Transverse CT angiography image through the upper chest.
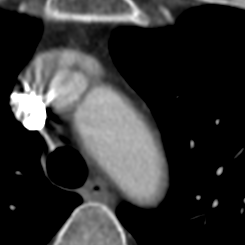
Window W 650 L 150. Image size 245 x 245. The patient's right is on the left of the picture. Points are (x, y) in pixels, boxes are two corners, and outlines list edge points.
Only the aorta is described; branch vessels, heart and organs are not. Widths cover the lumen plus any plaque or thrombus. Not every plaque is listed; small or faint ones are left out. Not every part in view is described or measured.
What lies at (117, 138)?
Lumen of the aortic arch.
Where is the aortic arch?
Outline (64, 70) (80, 70) (87, 75) (91, 84) (110, 86) (133, 107) (145, 123) (161, 153) (161, 186) (154, 200) (139, 202) (130, 198) (86, 151) (75, 126) (72, 109) (59, 110) (45, 99) (45, 89) (52, 77).
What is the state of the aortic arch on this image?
Not aneurysmal, dissected or narrowed.
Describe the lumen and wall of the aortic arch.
Lumen: about 260 HU.